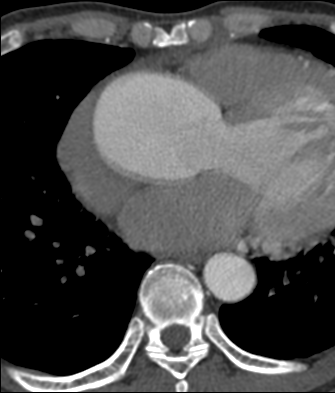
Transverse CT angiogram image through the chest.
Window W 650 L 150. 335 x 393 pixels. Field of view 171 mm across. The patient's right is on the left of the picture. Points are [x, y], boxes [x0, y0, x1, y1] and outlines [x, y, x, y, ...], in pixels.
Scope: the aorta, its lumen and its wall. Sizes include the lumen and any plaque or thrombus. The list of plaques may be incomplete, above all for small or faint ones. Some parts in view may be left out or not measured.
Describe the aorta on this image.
Descending aorta: [203, 253, 254, 300]
- finding: no aneurysm, dissection or stenosis
- size: diameter about 26 mm